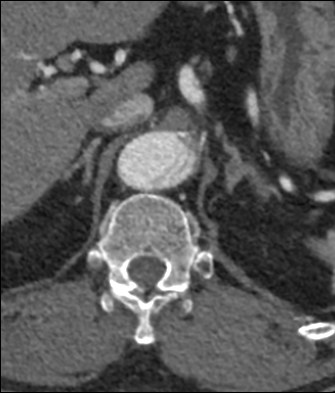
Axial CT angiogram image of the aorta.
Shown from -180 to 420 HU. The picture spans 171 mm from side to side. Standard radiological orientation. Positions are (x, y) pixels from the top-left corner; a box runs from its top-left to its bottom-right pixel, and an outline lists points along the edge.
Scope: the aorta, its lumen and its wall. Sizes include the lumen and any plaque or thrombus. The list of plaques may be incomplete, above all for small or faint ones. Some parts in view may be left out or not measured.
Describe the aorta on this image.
Aorta (119, 127)-(197, 188): dissection, measuring 42 by 30 mm. True lumen: (167, 181), on the left posterior side. False lumen: outline (162, 132) (171, 132) (186, 148) (186, 155) (193, 157) (190, 166) (186, 166) (185, 159) (177, 171) (152, 180) (151, 188) (127, 184) (119, 168) (123, 151) (145, 134) (154, 133) (157, 143) (164, 138), about 270 HU. Non-calcified plaque or thrombus: (167, 129), on the anterior side.